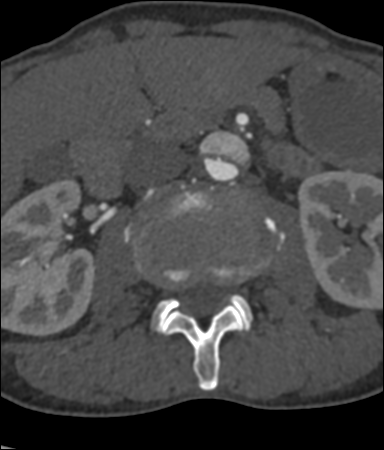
Axial CT angiography image of the abdomen.
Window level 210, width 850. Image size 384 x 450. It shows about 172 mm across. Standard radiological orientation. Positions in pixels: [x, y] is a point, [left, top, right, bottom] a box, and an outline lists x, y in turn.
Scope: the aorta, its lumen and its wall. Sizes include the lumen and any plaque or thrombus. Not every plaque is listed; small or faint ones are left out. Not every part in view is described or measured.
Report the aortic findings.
Abdominal aorta: [200, 132, 248, 180]
- finding: dissection
- size: 22 x 22 mm
- true lumen: outline [217, 157, 234, 165, 237, 175, 226, 180, 212, 177, 206, 169, 204, 159], on the posterior side
- false lumen: [224, 144], along the anterior wall, about 240 HU
- non-calcified plaque or thrombus: [226, 158]; [241, 166], on the left posterior side